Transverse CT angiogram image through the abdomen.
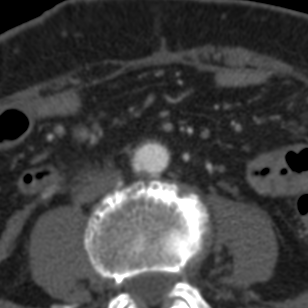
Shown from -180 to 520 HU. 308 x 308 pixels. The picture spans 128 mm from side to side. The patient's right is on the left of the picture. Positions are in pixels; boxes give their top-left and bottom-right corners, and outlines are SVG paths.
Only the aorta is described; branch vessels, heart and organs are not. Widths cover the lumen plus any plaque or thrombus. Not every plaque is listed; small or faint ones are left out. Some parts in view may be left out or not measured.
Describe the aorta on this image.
Abdominal aorta: x1=129 y1=143 x2=167 y2=177
- finding: no aneurysm, dissection or stenosis
- size: measuring 17 by 14 mm
- lumen: (x=151, y=158), near 300 HU